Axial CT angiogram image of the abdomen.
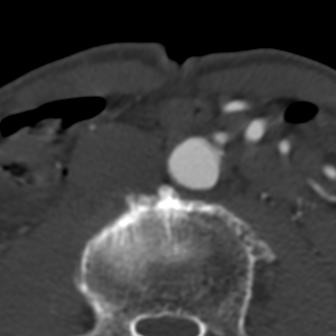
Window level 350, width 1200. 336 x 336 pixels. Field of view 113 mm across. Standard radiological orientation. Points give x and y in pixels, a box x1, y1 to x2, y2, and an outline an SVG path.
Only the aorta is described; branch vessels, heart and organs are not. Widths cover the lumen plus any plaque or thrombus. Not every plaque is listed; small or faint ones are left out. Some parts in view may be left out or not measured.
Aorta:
Abdominal aorta x1=168 y1=137 x2=218 y2=189: not aneurysmal, dissected or narrowed, diameter about 18 mm.
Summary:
No aneurysm, dissection or stenosis here.